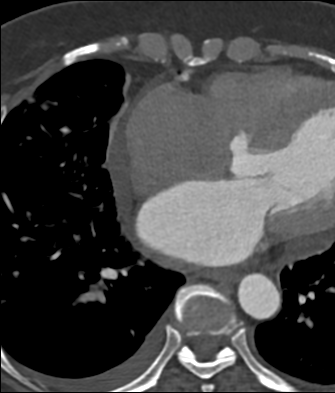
CT angiogram of the chest, axial slice.
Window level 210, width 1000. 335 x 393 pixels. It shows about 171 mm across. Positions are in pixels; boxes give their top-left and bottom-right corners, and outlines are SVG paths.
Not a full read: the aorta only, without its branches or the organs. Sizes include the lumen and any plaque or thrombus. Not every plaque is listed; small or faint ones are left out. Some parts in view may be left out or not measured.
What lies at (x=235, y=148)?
Patent lumen of the proximal ascending aorta.
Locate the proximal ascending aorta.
(x=235, y=148).
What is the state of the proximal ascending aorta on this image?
No dissection or stenosis seen.
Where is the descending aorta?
Outline M249 274L265 275L279 293V306L269 317L257 319L249 315L238 301V286L241 279Z.
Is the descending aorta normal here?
Normal.
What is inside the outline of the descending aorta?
Patent lumen: near 410 HU.
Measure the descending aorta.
Measuring 24 by 21 mm.